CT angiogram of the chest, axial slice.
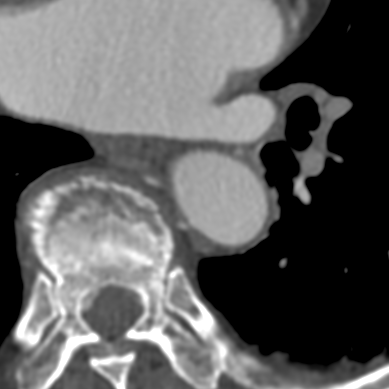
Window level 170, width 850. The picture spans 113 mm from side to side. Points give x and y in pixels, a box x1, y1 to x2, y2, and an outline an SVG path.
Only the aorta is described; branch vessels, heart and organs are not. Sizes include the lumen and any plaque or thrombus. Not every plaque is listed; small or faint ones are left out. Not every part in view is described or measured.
FINDINGS
Descending thoracic aorta outline M197 154L229 158L243 165L260 184L265 214L251 238L241 243H221L185 214L176 194V168L184 158Z: not aneurysmal, dissected or narrowed, short axis about 22 mm (oblique cut).
Impression:
No aneurysm, dissection or stenosis here.